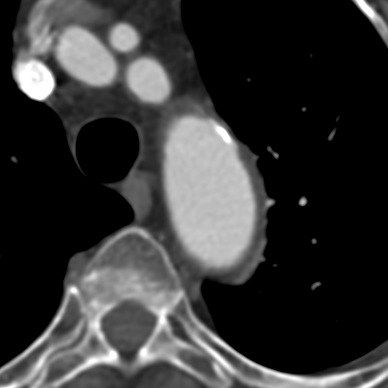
Transverse CT angiogram image through the upper chest.
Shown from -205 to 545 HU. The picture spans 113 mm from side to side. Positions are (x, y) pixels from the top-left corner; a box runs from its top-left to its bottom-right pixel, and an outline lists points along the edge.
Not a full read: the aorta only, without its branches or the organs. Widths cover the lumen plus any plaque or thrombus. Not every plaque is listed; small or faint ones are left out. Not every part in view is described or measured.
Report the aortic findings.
Aortic arch: outline (178, 98) (197, 101) (225, 124) (234, 141) (252, 156) (264, 184) (264, 232) (252, 258) (238, 270) (208, 263) (194, 254) (184, 244) (173, 219) (159, 131) (164, 108)
- finding: no aneurysm, dissection or stenosis
- size: cut lengthwise, about 27 mm wide
- patent lumen: outline (187, 117) (202, 121) (206, 133) (224, 142) (226, 149) (234, 149) (248, 177) (252, 228) (248, 242) (231, 263) (208, 263) (194, 254) (184, 244) (173, 219) (166, 187) (166, 145) (177, 122)
- non-calcified plaque or thrombus: outline (178, 98) (197, 101) (201, 107) (197, 116) (176, 122) (161, 149) (161, 115); outline (239, 145) (252, 156) (264, 184) (264, 232) (252, 258) (238, 270) (229, 270) (228, 264) (246, 247) (253, 228) (253, 195) (249, 177) (237, 159)
- wall calcification: (224, 134)